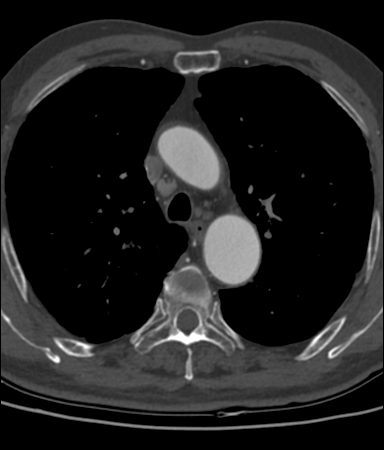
Axial CT angiography image of the chest.
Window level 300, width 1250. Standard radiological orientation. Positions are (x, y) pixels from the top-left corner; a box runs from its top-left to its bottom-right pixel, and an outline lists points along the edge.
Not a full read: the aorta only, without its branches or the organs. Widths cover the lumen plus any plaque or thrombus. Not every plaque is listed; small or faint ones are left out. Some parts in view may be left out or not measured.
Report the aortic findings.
Ascending aorta: (159, 128)-(216, 186)
- finding: single lumen, without aneurysm or stenosis
Descending thoracic aorta: (204, 212)-(258, 282)
- finding: aneurysmal